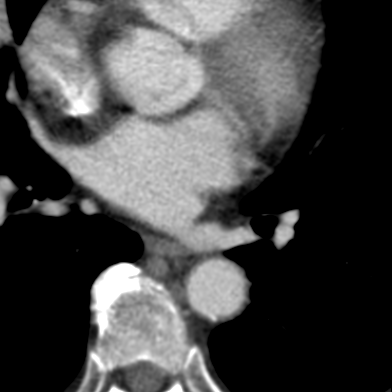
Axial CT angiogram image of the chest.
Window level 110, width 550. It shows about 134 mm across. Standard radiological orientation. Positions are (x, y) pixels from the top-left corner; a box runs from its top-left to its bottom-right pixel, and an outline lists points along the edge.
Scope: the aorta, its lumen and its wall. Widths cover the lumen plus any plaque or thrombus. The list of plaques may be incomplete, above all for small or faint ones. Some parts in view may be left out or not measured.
Aorta:
Ascending aorta (107, 29)-(203, 112): not aneurysmal, dissected or narrowed, measuring 33 by 27 mm.
Descending thoracic aorta (187, 258)-(246, 319): not aneurysmal, dissected or narrowed, measuring 22 by 21 mm. Patent lumen: about 240 HU.
Impression:
No aneurysm, dissection or stenosis here.